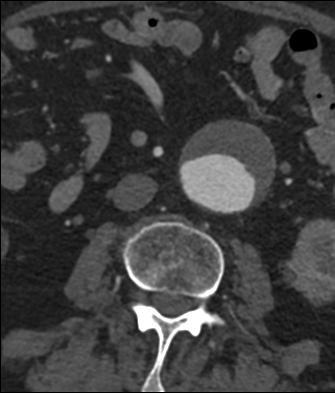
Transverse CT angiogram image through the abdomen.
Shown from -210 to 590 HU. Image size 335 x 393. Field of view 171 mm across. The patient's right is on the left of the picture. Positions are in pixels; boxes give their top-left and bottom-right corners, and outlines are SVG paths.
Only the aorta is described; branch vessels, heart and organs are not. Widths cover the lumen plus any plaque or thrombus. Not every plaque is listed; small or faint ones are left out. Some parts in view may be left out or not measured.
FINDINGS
Abdominal aorta outline M224 121H238L256 127L268 138L274 151V172L265 193L256 202L242 209L231 211L211 209L191 198L183 187L181 173L182 155L189 141L204 127Z: aneurysmal dilatation, 50 x 46 mm. Contrast-filled lumen: outline M209 155L232 157L243 165L244 171L253 178V193L248 205L239 210H215L195 201L186 193L183 187L182 165L185 162Z, on the right posterior side, near 300 HU. Non-calcified wall material: (x=243, y=144), along the left anterior wall, about 40 HU.
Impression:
Aneurysm of the abdominal aorta. Non-calcified plaque or thrombus.